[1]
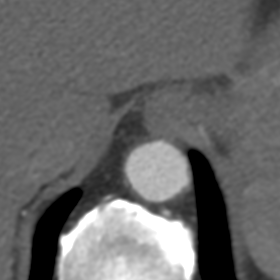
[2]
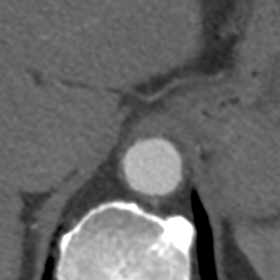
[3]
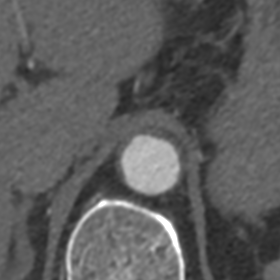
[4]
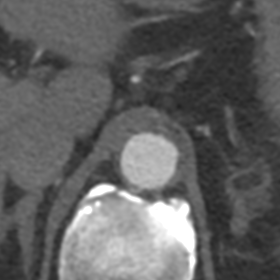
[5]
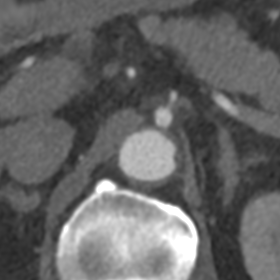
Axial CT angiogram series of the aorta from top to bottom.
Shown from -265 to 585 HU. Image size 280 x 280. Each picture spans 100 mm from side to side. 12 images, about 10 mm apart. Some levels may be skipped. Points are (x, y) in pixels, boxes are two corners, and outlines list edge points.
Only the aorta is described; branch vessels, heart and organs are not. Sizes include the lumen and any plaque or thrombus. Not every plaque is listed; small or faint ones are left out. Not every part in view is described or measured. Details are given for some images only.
Image 1. Aorta (125, 142)-(188, 201): not aneurysmal, dissected or narrowed, 22 x 21 mm.
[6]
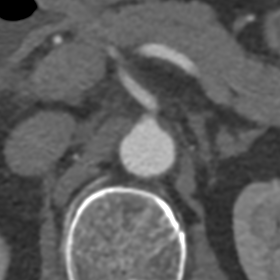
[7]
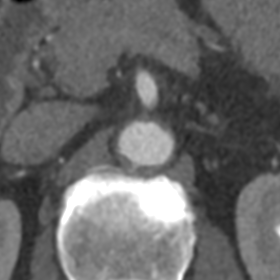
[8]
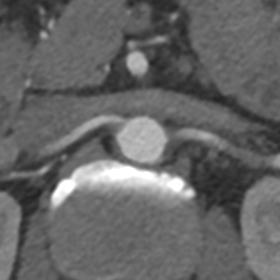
Image 8. Abdominal aorta (117, 116)-(165, 162): single lumen, without aneurysm or stenosis, measuring 18 by 17 mm.
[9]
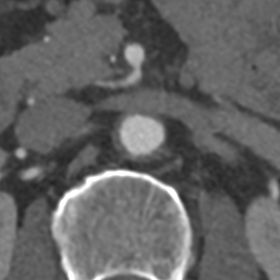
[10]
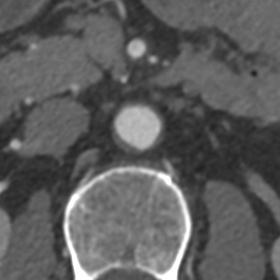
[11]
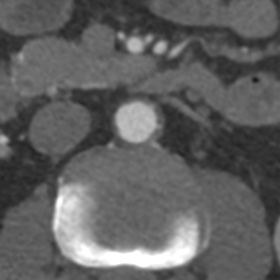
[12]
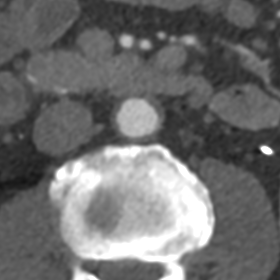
Image 11. Abdominal aorta (116, 102)-(156, 141): single lumen, without aneurysm or stenosis, measuring 15 by 14 mm.
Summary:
No aneurysm, dissection or stenosis on these images.